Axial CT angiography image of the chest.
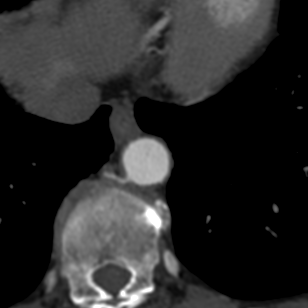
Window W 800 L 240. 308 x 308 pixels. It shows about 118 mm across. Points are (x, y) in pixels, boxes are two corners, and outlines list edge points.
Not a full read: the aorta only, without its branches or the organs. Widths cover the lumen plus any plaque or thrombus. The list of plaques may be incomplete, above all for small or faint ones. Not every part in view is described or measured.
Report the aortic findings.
Descending thoracic aorta: (122, 139)-(168, 185)
- finding: single lumen, without aneurysm or stenosis
- size: about 18 mm across
- patent lumen: about 390 HU